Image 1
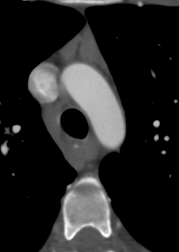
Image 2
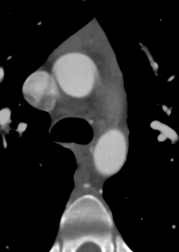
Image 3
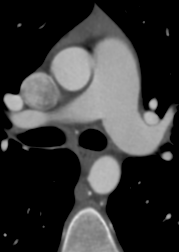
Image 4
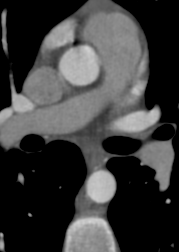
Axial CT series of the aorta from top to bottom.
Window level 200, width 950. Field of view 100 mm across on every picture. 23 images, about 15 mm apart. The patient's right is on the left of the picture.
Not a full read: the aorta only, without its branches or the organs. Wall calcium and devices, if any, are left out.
Images 1-4 pass through the ascending aorta, aortic arch and descending aorta.
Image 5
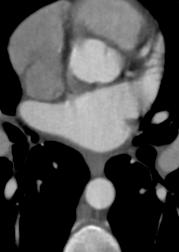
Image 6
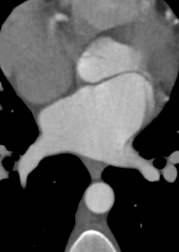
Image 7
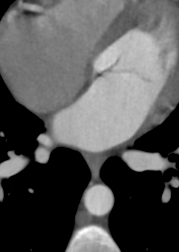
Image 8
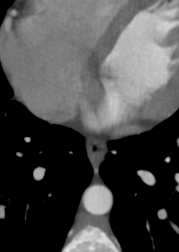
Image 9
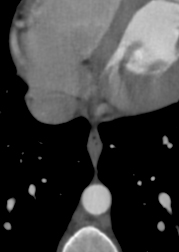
Images 5 to 9: proximal ascending aorta and descending aorta.
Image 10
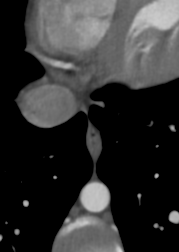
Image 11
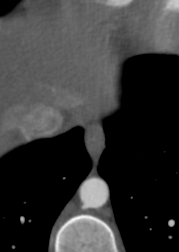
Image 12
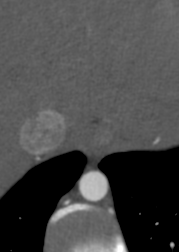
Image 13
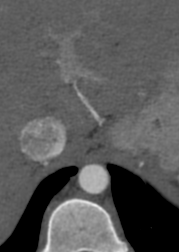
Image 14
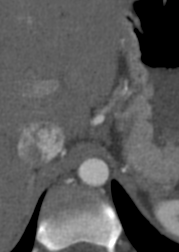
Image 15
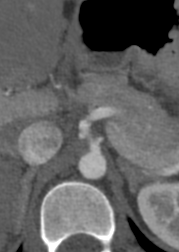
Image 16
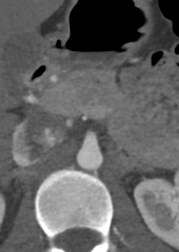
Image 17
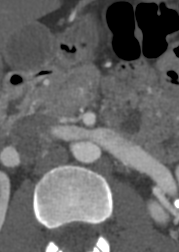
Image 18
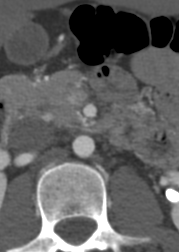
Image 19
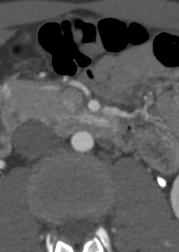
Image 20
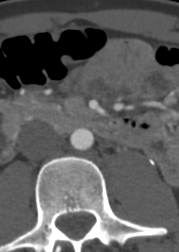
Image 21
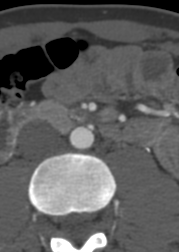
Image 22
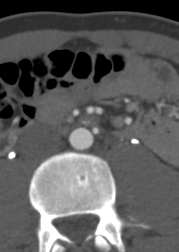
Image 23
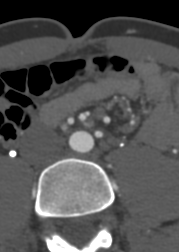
Images 18-23 pass through the abdominal aorta and aortic bifurcation.
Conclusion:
Arterial phase. The aortic blood measures about 400 HU. Normal aorta of an adult under 30.